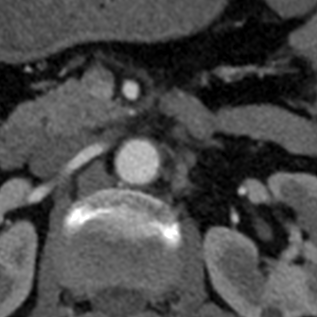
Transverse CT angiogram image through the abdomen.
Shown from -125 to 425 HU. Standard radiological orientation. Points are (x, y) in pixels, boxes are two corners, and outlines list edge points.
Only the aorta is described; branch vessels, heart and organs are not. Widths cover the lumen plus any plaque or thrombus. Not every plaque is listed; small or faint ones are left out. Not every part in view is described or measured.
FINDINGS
Abdominal aorta (116, 139)-(159, 184): not aneurysmal, dissected or narrowed. Lumen: about 260 HU.
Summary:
No aneurysm, dissection or stenosis here.